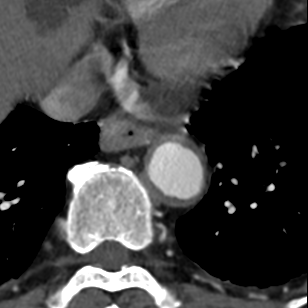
Axial CT angiography image of the chest.
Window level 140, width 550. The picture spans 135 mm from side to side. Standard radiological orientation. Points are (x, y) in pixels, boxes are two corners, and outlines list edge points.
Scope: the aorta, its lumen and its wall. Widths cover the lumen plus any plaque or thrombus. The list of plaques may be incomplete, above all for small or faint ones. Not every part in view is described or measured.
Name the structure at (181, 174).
Contrast-filled lumen of the descending aorta.
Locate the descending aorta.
(149, 142)-(201, 196).
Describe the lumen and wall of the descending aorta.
Contrast-filled lumen: near 270 HU.
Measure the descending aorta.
25 x 21 mm.
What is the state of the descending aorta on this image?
No aneurysm, dissection or stenosis.